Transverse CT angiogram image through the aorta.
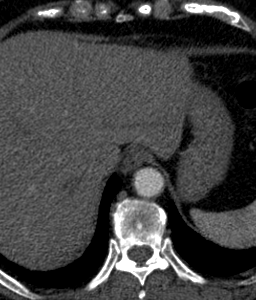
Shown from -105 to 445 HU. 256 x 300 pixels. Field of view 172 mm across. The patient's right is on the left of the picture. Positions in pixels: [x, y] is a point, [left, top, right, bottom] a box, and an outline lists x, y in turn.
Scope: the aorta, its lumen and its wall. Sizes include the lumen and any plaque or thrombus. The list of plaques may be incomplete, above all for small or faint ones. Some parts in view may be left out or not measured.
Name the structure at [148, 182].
Lumen of the aorta.
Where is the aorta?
Outline [146, 168, 151, 168, 162, 178, 160, 189, 150, 196, 141, 195, 135, 186, 135, 177, 137, 173].
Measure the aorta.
Diameter about 19 mm.
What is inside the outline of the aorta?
Lumen: about 240 HU.
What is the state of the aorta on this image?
Not aneurysmal, dissected or narrowed.